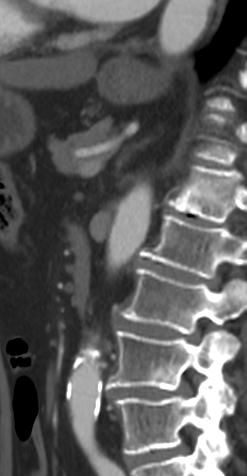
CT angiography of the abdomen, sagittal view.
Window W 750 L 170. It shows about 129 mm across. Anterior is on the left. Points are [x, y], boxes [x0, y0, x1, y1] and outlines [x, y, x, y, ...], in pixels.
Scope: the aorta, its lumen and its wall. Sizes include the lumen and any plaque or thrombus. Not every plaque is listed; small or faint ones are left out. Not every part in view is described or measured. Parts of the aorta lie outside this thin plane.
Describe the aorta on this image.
Descending thoracic aorta: [161, 0, 210, 51]
- finding: not aneurysmal, dissected or narrowed
- size: greatest width here about 20 mm
Abdominal aorta: [110, 188, 149, 261]
- finding: not aneurysmal, dissected or narrowed
- size: greatest width here about 16 mm
Abdominal aorta: [66, 353, 101, 431]
- finding: no aneurysm, dissection or stenosis
- size: greatest width here about 17 mm
- contrast-filled lumen: outline [88, 359, 97, 363, 95, 369, 99, 377, 95, 379, 96, 385, 91, 384, 97, 391, 92, 413, 95, 421, 91, 431, 76, 431, 74, 425, 77, 423, 73, 421, 70, 404, 75, 388, 72, 379, 79, 366]
- wall calcification: [68, 394]; [78, 361]; [97, 409]